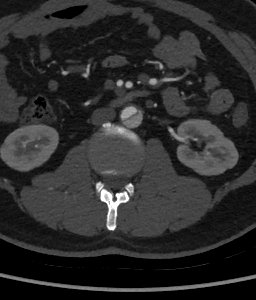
CT angiogram of the abdomen, axial slice.
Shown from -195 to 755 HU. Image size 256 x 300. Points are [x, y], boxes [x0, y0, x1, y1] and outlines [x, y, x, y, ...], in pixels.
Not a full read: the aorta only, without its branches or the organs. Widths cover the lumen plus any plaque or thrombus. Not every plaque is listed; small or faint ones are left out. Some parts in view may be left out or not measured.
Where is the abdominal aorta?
[121, 103, 141, 126].
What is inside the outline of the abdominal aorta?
True lumen: outline [131, 106, 136, 109, 136, 112, 122, 119, 122, 111, 126, 107], on the right anterior side. False lumen: outline [140, 114, 140, 122, 138, 124, 135, 123, 135, 126, 128, 126, 128, 123, 124, 123, 125, 121, 131, 120], along the left posterior wall, about 260 HU. Non-calcified plaque or thrombus: [131, 104], on the anterior side.
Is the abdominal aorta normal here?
Dissection, with two lumens.